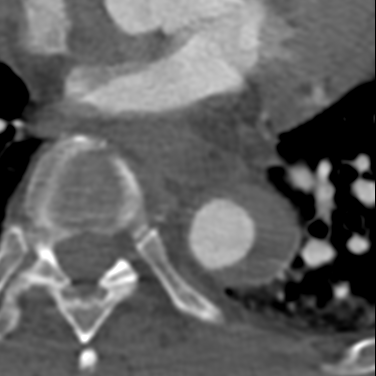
CT angiogram of the chest, axial slice.
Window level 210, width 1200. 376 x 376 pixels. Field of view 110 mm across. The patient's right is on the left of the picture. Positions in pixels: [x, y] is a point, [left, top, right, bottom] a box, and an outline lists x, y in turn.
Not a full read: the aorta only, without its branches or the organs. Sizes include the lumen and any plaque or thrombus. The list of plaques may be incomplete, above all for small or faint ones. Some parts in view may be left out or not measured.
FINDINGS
Descending thoracic aorta [189, 181, 292, 281]: non-enhancing wall thickening beside the lumen, 31 x 27 mm. Contrast-filled lumen: [221, 233], on the right side, 45% of the cross-section. Wall thickening: outline [245, 181, 257, 181, 275, 195, 292, 223, 292, 246, 287, 258, 270, 275, 255, 281, 238, 281, 233, 276, 235, 265, 265, 240, 265, 225, 238, 199, 238, 188], on the left side.
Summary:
Non-enhancing wall thickening of the descending thoracic aorta.